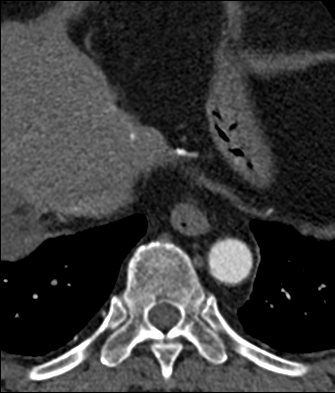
Axial CT angiogram image of the chest.
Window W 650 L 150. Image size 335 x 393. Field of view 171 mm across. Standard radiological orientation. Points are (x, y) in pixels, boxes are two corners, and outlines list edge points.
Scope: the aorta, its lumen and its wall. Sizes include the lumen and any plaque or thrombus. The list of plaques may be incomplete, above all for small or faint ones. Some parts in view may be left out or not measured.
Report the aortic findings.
Descending aorta: (208, 233)-(258, 283)
- finding: not aneurysmal, dissected or narrowed
- size: about 26 mm across
- contrast-filled lumen: outline (227, 240) (241, 242) (251, 255) (251, 267) (248, 273) (237, 282) (222, 281) (211, 273) (211, 249) (218, 242), about 320 HU